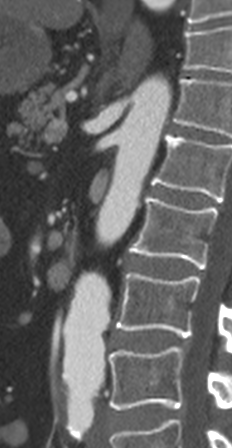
CT angiogram of the abdomen, sagittal view.
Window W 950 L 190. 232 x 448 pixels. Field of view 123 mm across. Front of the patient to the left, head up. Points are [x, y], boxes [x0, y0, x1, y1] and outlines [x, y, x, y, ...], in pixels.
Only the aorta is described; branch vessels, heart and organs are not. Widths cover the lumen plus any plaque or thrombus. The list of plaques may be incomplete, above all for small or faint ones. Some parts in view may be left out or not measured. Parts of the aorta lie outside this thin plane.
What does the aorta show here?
Aorta from the diaphragm to the abdominal part outline [150, 79, 159, 79, 166, 85, 169, 96, 167, 110, 149, 165, 139, 183, 132, 216, 124, 231, 114, 240, 101, 240, 98, 222, 114, 183, 120, 151, 120, 145, 112, 141, 115, 131, 120, 130, 134, 106, 132, 101, 126, 101]: single lumen, without aneurysm or stenosis, up to about 20 mm wide on this picture.
Abdominal aorta outline [88, 274, 96, 274, 103, 279, 109, 291, 106, 303, 108, 329, 100, 333, 104, 345, 104, 374, 96, 390, 99, 398, 90, 399, 92, 414, 68, 414, 69, 387, 61, 377, 66, 355, 63, 329, 77, 292, 76, 286, 81, 277]: no aneurysm, dissection or stenosis, greatest width here about 22 mm.